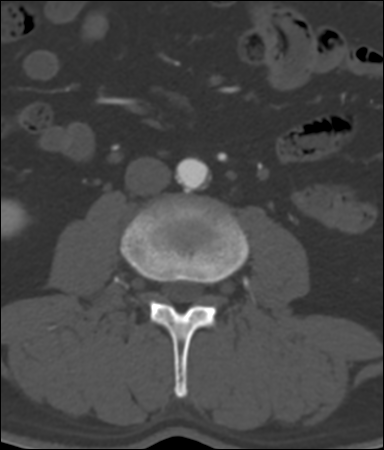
CT angiogram of the abdomen, axial slice.
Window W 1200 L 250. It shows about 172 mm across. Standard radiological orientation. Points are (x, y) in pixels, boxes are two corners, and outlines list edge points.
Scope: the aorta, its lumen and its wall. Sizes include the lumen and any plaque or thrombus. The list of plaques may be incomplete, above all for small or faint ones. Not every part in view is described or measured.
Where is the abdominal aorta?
(177, 159)-(212, 189).
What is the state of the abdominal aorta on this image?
No aneurysm, dissection or stenosis.
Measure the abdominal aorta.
17 x 14 mm.
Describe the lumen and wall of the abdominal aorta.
Lumen: (193, 172), near 470 HU. Non-calcified wall material: (209, 181), along the left posterior wall, about 70 HU.